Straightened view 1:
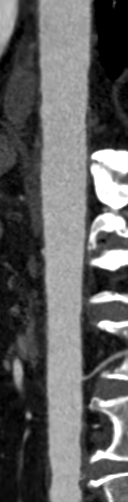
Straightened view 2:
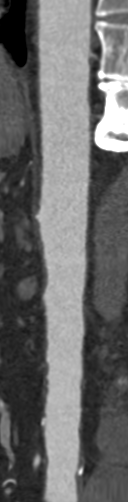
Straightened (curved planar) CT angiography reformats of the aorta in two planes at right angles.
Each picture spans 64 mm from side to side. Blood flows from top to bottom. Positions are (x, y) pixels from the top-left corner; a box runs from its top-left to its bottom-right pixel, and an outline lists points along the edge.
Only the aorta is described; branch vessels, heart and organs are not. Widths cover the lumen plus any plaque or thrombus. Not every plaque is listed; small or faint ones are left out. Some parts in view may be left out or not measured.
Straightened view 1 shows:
Aorta from the descending thoracic part to the abdominal part outline (39, 0) (90, 0) (84, 118) (86, 210) (79, 313) (81, 413) (84, 416) (80, 430) (83, 437) (79, 438) (79, 501) (51, 501) (45, 478) (50, 460) (49, 341) (46, 261) (40, 253) (45, 239) (40, 177) (44, 143) (40, 114): single lumen, without aneurysm or stenosis, greatest width here about 24 mm. Non-calcified wall material: outline (47, 467) (50, 467) (52, 474) (49, 489) (46, 487) (45, 478).
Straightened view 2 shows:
Aorta from the descending thoracic part to the abdominal part outline (39, 0) (89, 0) (89, 175) (77, 430) (83, 469) (76, 501) (47, 501) (45, 496) (49, 460) (41, 418) (46, 416) (48, 393) (43, 387) (49, 383) (49, 365) (44, 357) (49, 343) (43, 299) (48, 272) (36, 217) (43, 184): no aneurysm, dissection or stenosis, up to about 25 mm wide on this picture. Non-calcified wall material: (79, 483); (80, 460). Wall calcification: (80, 471).
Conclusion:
No aneurysm, dissection or stenosis here. Atherosclerosis, with calcified and non-calcified wall material.